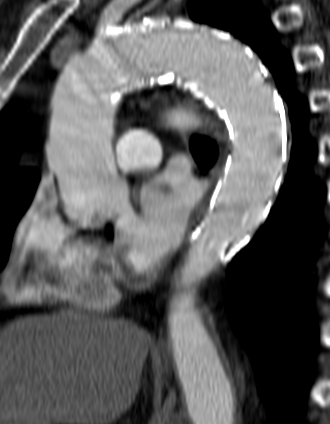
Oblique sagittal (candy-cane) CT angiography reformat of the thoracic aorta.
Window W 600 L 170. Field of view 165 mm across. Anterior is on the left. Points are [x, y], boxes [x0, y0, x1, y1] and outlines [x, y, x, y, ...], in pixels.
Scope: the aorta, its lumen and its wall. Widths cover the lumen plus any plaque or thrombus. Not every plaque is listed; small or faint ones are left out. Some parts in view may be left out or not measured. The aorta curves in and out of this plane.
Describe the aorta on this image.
Aorta from the ascending part to the descending thoracic part [46, 17, 282, 411]: single lumen, without aneurysm or stenosis, greatest width here about 32 mm. Bright stent struts ring the lumen.
Aorta outline [189, 412, 232, 412, 232, 423, 167, 423, 171, 422, 175, 415, 188, 415]: dissection, only partly in this plane. True lumen: [212, 417]. Non-calcified plaque or thrombus: [181, 419].